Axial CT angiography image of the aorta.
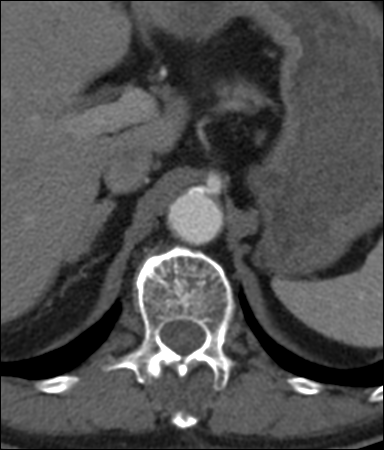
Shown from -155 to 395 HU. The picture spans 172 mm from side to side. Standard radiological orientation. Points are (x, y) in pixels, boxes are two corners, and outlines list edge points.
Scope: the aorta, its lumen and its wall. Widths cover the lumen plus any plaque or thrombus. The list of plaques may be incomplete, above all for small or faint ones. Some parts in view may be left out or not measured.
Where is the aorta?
Outline (198, 186) (206, 186) (209, 189) (209, 198) (221, 213) (221, 224) (208, 240) (183, 237) (170, 221) (171, 206) (190, 188).
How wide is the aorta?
24 x 22 mm.
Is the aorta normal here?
Single lumen, without aneurysm or stenosis.
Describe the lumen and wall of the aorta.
Lumen: near 210 HU.